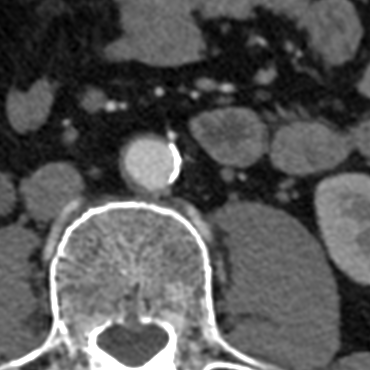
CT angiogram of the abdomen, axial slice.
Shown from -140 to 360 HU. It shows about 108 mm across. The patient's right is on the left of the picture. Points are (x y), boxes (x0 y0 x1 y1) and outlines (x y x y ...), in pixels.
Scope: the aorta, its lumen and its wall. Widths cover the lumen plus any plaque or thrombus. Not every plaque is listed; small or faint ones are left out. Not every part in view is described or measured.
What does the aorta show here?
Abdominal aorta: outline (138 140 170 142 176 148 178 173 168 185 147 187 126 169 128 150)
- finding: not aneurysmal, dissected or narrowed
- size: 16 x 14 mm
- calcified plaque: (177 159), along the left wall